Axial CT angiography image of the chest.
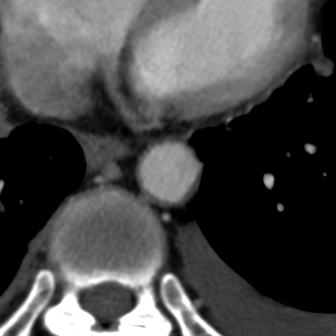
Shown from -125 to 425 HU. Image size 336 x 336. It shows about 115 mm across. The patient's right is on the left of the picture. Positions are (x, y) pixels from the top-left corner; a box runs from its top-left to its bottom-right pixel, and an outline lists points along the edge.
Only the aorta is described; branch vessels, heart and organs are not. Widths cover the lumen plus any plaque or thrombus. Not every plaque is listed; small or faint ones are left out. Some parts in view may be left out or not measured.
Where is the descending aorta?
Outline (165, 144) (178, 146) (194, 164) (194, 177) (177, 198) (162, 198) (144, 184) (144, 159) (157, 146).
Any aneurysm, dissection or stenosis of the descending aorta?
No aneurysm, dissection or stenosis.
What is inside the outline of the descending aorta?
Patent lumen: near 200 HU.
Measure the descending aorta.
18 x 18 mm.